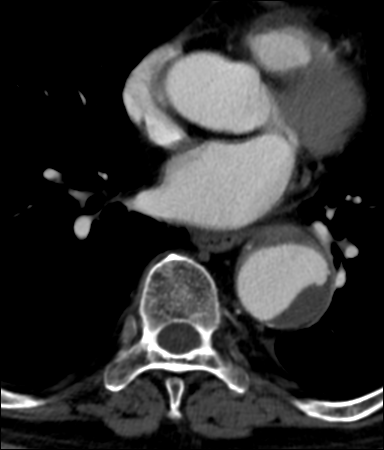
Axial CT angiography image of the chest.
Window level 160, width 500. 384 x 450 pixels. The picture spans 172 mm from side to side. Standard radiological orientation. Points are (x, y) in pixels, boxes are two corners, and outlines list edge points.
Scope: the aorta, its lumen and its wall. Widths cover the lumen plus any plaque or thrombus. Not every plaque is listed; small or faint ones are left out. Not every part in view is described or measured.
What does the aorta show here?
Proximal ascending aorta (165, 54)-(279, 131): single lumen, without aneurysm or stenosis, about 32 mm wide, cut at a slant.
Descending thoracic aorta (234, 227)-(336, 329): aneurysmal dilatation, 46 x 46 mm. Patent lumen: outline (282, 245) (303, 246) (317, 252) (326, 263) (326, 276) (321, 284) (314, 281) (305, 285) (285, 308) (271, 318) (260, 319) (246, 308) (239, 295) (239, 274) (245, 262) (255, 252), near 240 HU. Non-calcified wall material: (309, 304), near 30 HU.